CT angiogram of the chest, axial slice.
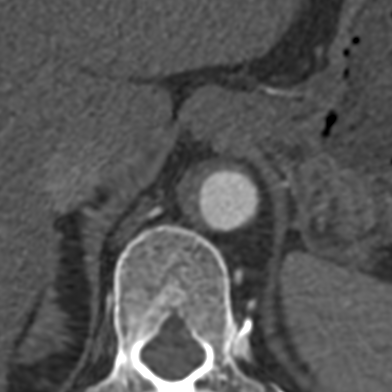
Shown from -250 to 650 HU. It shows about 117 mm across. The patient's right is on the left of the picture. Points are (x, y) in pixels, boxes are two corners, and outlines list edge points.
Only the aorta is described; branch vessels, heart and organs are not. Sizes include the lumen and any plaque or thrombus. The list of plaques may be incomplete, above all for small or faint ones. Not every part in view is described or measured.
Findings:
Descending thoracic aorta outline (211, 155) (225, 155) (243, 164) (256, 187) (252, 214) (240, 226) (224, 233) (211, 233) (195, 226) (179, 201) (179, 187) (186, 171): no aneurysm, dissection or stenosis, diameter about 23 mm. Patent lumen: (227, 199), along the left posterior wall. Non-calcified plaque or thrombus: outline (211, 155) (231, 157) (251, 175) (246, 178) (224, 170) (211, 174) (202, 183) (200, 212) (217, 229) (215, 233) (195, 226) (179, 201) (179, 187) (186, 171), on the right anterior side, about 50 HU.
Summary:
No aneurysm, dissection or stenosis here. Atherosclerosis, with non-calcified plaque or thrombus.